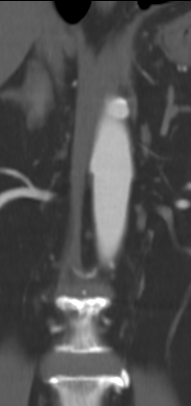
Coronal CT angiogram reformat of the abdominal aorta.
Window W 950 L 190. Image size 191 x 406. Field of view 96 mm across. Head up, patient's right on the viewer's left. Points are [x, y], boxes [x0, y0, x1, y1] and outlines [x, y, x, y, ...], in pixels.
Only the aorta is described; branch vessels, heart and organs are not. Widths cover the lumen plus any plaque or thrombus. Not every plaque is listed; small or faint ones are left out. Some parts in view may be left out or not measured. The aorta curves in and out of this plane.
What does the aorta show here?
Abdominal aorta [90, 95, 132, 266]: no aneurysm, dissection or stenosis, up to about 20 mm wide on this picture. Calcified plaque: [121, 101].